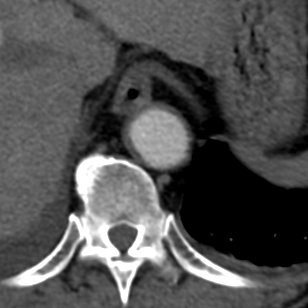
Axial CT angiography image of the aorta.
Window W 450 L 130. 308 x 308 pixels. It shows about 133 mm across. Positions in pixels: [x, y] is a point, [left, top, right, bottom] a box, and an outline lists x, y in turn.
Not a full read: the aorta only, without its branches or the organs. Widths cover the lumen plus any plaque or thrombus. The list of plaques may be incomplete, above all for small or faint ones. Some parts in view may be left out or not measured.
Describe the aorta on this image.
Aorta: outline [145, 110, 163, 110, 180, 121, 186, 132, 186, 148, 185, 155, 178, 162, 167, 167, 155, 167, 136, 148, 129, 129]
- finding: no aneurysm, dissection or stenosis
- size: 27 x 22 mm